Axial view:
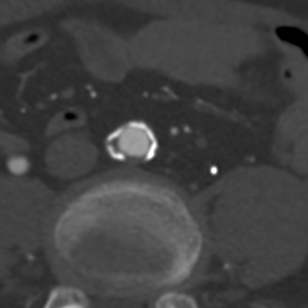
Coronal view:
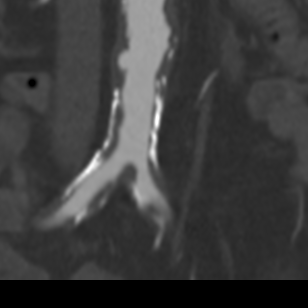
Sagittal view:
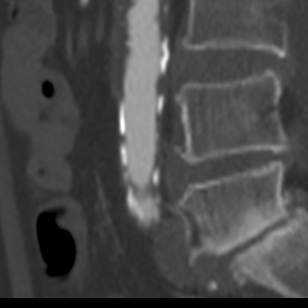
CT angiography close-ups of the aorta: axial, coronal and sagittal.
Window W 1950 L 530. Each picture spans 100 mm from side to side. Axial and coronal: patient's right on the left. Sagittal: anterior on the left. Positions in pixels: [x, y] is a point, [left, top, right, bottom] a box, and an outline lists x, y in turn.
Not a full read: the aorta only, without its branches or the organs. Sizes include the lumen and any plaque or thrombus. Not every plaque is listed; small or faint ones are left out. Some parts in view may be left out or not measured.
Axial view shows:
Abdominal aorta [106, 121, 157, 164]: narrowed lumen (stenosis), 17 x 14 mm. Lumen: outline [134, 129, 148, 140, 141, 157, 131, 155, 129, 149, 118, 150, 118, 138, 131, 134], 35% of the cross-section, about 760 HU. Non-calcified plaque or thrombus: [132, 160], on the posterior side, near 110 HU. Calcified plaque: [150, 154], nearly circumferential.
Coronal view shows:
Abdominal aorta [104, 0, 175, 161]: narrowed lumen (stenosis), up to about 17 mm wide on this picture. Lumen: [147, 34]. Non-calcified plaque or thrombus: [119, 76]. Calcified plaque: [115, 103]; [157, 118].
Abdominal aorta [81, 138, 159, 172]: not aneurysmal, dissected or narrowed, cut off-center by this plane. Lumen: [123, 156]. Calcified plaque: [92, 165].
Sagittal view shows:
Abdominal aorta [108, 7, 169, 176]: luminal narrowing, greatest width here about 18 mm. Lumen: [141, 63]. Non-calcified plaque or thrombus: [118, 58]; [163, 26]. Calcified plaque: [122, 124]; [123, 151]; [163, 63].
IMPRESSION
Stenosis of the abdominal aorta. Aortic wall calcification.